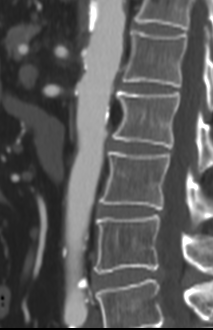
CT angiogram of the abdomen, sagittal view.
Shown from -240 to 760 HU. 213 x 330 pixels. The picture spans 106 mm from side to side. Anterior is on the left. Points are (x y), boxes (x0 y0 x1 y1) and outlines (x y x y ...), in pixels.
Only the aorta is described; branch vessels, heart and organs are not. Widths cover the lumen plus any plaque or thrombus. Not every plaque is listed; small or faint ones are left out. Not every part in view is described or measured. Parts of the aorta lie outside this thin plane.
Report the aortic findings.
Aorta from the descending thoracic part to the abdominal part outline (88 0 127 0 124 52 82 255 87 314 66 320 59 313 67 298 60 293 66 291 61 205 75 160 72 93 87 43): no aneurysm, dissection or stenosis, greatest width here about 20 mm. Non-calcified plaque or thrombus: (63 243); outline (62 203 66 205 64 234 61 233 60 228); (64 263). Calcified plaque: (76 92); (82 284); (84 53); (86 66); (93 11); (107 114).